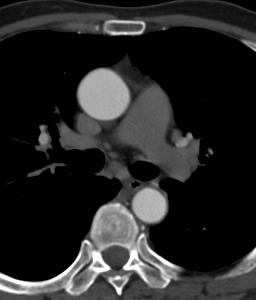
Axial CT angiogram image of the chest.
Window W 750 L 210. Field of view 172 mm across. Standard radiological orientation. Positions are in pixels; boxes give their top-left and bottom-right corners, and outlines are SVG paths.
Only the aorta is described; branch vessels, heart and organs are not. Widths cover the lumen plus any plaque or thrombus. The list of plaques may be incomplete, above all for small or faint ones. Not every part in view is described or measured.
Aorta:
Ascending aorta x1=78 y1=69 x2=129 y2=119: not aneurysmal, dissected or narrowed, diameter about 34 mm. Lumen: about 340 HU.
Descending thoracic aorta x1=132 y1=188 x2=166 y2=222: no aneurysm, dissection or stenosis, measuring 24 by 22 mm. Lumen: about 360 HU.
Conclusion:
No aneurysm, dissection or stenosis here.